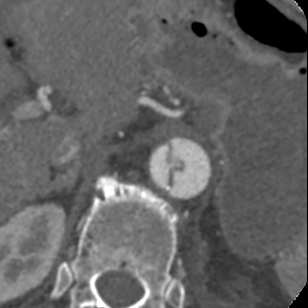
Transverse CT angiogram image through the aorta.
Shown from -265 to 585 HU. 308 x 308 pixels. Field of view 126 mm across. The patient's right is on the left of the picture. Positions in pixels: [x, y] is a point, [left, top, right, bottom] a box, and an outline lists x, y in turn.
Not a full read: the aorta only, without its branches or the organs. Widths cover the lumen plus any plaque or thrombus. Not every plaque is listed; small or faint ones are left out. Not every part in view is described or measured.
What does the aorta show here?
Aorta outline [172, 139, 195, 143, 207, 157, 207, 182, 194, 195, 174, 196, 153, 179, 153, 153]: dissection, measuring 25 by 23 mm. True lumen: [159, 169], along the right wall, about 350 HU. False lumen: [193, 176], along the left wall, near 330 HU.